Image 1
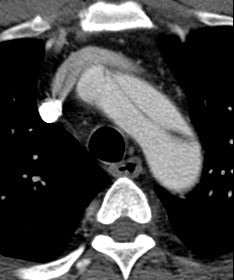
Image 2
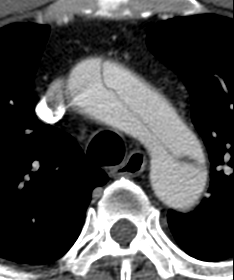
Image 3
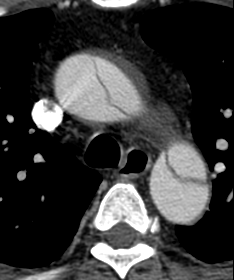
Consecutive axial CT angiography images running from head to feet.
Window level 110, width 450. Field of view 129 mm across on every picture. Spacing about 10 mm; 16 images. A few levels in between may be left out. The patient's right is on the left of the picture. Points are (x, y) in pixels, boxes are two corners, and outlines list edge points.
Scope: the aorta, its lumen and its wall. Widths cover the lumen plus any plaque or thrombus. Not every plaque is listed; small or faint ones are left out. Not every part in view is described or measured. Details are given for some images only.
Image 3. Ascending aorta (56, 55)-(141, 120): dissection, with two lumens, short axis about 34 mm (oblique cut). True lumen: (124, 93), on the left side. False lumen: (88, 97), on the right side, about 210 HU. Descending thoracic aorta (152, 143)-(207, 223): dissection, with two lumens, short axis about 31 mm (oblique cut). True lumen: (185, 160), on the anterior side. False lumen: (179, 200), on the posterior side, about 210 HU.
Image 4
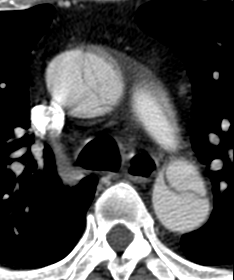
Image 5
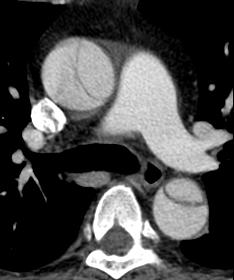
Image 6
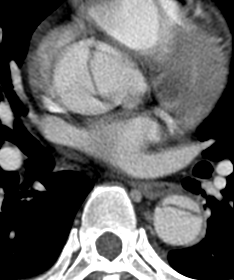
Image 5. Ascending aorta (42, 39)-(113, 109): dissection, with two lumens, about 40 mm across. True lumen: (94, 68), on the left anterior side. False lumen: (62, 85), on the right posterior side, near 200 HU. Descending thoracic aorta (154, 179)-(206, 238): dissection, about 31 mm across. True lumen: (182, 190), along the anterior wall. False lumen: (178, 221), on the posterior side, near 200 HU.
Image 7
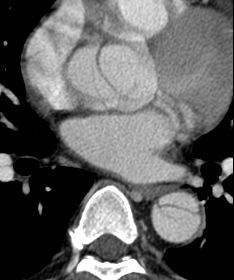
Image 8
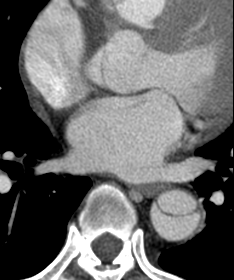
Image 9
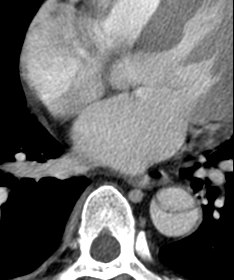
Image 7. Descending thoracic aorta (153, 193)-(199, 241): dissection, with two lumens, diameter about 27 mm. True lumen: (181, 200), on the anterior side. False lumen: (175, 225), on the posterior side, near 200 HU.
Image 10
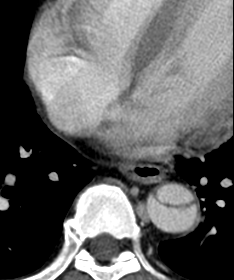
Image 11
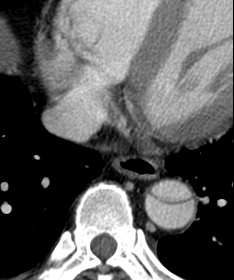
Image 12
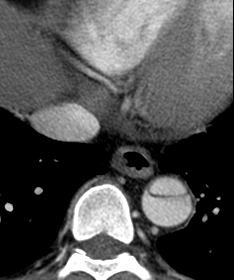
Image 10. Descending thoracic aorta (147, 184)-(195, 231): dissection, with two lumens, about 27 mm across. True lumen: (174, 194), on the anterior side. False lumen: (171, 219), along the posterior wall, near 200 HU.
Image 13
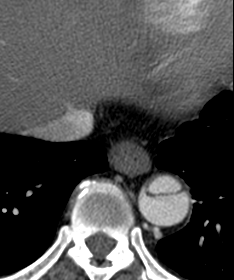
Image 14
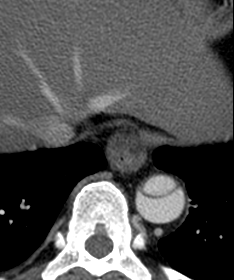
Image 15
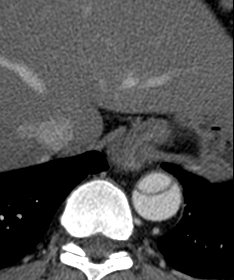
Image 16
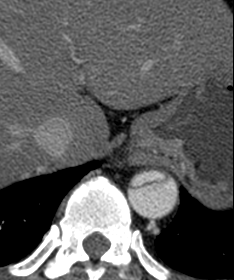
Image 13. Descending thoracic aorta (139, 176)-(188, 224): dissected, with a true and a false lumen, measuring 28 by 26 mm. True lumen: (165, 184), on the anterior side. False lumen: (165, 210), on the posterior side, about 200 HU.
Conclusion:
Dissection of the ascending aorta, aortic arch and descending thoracic aorta, seen from images 1 to 16, widest on image 5 (short axis about 39 mm). The ascending aorta is involved: Stanford type A.